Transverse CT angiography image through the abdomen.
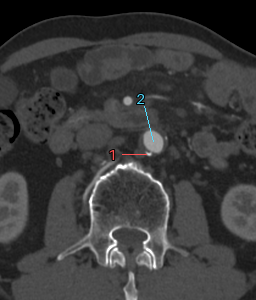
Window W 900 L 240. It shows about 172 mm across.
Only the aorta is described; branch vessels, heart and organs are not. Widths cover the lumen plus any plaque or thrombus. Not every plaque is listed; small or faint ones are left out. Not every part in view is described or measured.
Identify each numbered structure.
1. Wall calcification in the abdominal aorta.
2. Patent lumen of the abdominal aorta.
No aneurysm, dissection or stenosis here. Atherosclerosis, with calcified plaque.